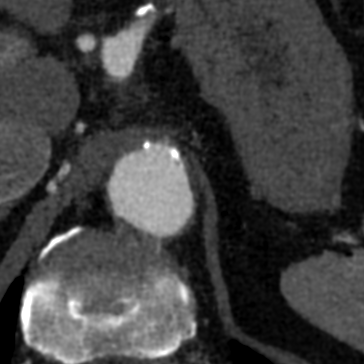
Axial CT image of the aorta.
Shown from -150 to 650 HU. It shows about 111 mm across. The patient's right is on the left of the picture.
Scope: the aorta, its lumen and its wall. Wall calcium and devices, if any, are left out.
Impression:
This is an arterial-phase CT angiogram. The aortic blood measures about 380 HU. No aneurysm or dissection.